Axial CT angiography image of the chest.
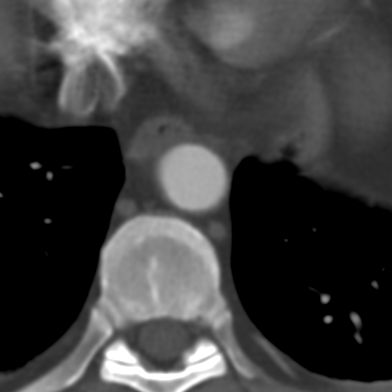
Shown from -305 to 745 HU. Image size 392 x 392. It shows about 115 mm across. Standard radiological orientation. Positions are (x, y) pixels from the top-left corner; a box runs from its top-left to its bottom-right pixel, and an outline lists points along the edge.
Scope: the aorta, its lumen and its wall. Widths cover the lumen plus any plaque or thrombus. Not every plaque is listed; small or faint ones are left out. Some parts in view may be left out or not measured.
FINDINGS
Descending aorta outline (178, 145) (201, 145) (220, 159) (224, 192) (212, 206) (189, 210) (168, 198) (161, 182) (161, 160): not aneurysmal, dissected or narrowed, 20 x 19 mm.
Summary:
No aneurysm, dissection or stenosis here.